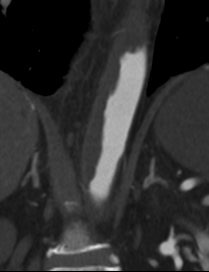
Coronal CT angiography reformat of the abdominal aorta.
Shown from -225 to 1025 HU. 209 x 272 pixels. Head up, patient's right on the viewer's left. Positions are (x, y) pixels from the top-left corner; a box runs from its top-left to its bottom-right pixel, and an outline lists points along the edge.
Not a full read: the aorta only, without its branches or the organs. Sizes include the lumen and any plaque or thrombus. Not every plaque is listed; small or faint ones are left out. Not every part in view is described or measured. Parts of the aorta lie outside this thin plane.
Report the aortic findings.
[{"segment": "aorta from the descending thoracic part to the abdominal part", "location": "outline (128, 30) (141, 30) (143, 35) (144, 77) (127, 129) (121, 165) (115, 169) (99, 214) (90, 215) (83, 173) (92, 113) (100, 88) (104, 87) (112, 54) (119, 49) (119, 38)", "finding": "non-enhancing thickening of the wall", "contrast-filled lumen": "(120, 110)", "wall thickening": "outline (129, 30) (141, 31) (144, 48) (127, 51) (121, 58) (116, 89) (106, 101) (102, 151) (89, 187) (96, 200) (106, 201) (98, 215) (91, 215) (83, 173) (92, 113) (112, 54)"}]